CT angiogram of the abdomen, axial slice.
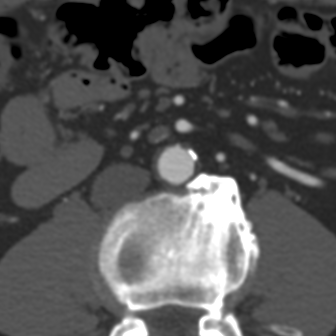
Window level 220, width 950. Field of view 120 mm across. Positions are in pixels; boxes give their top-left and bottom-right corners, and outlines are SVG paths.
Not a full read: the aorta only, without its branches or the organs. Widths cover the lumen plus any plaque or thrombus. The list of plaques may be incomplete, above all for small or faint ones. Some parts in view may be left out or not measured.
FINDINGS
Abdominal aorta x1=150 y1=142 x2=204 y2=184: no aneurysm, dissection or stenosis, short axis about 15 mm (oblique cut). Patent lumen: outline M172 145L187 149L196 159L193 174L181 184L168 182L158 172L160 155Z. Non-calcified wall material: (x=156, y=156), along the right wall; (x=199, y=164), on the left side. Calcified plaque: (x=194, y=156), on the left anterior side.
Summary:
No aneurysm, dissection or stenosis here. Atherosclerosis, with calcified and non-calcified wall material.